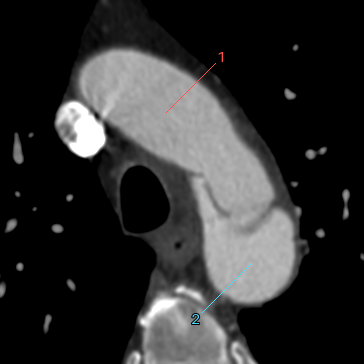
Transverse CT angiogram image through the upper chest.
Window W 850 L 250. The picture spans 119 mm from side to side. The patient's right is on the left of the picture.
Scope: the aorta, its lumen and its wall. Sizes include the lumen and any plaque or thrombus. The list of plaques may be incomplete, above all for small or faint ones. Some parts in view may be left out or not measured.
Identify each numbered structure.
1. True lumen of the aortic arch.
2. False lumen of the aortic arch.
Dissection in part of the aortic arch.